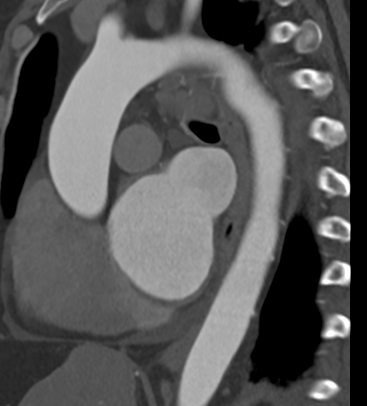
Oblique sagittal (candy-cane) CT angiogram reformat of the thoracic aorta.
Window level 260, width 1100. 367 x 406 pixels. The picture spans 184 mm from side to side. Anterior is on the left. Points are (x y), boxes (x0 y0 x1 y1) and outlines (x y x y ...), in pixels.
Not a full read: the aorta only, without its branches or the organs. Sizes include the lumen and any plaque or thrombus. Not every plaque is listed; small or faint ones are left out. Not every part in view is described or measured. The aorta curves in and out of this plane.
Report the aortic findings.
Aorta from the ascending part to the diaphragm: (48 21 287 405)
- finding: no aneurysm, dissection or stenosis
- size: greatest width here about 32 mm